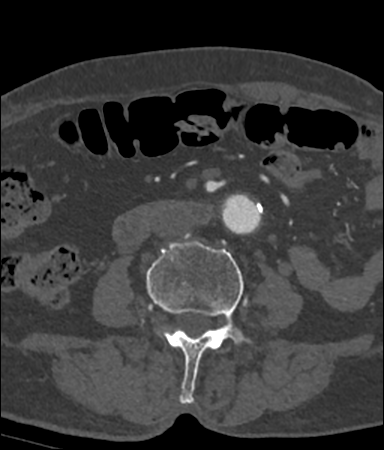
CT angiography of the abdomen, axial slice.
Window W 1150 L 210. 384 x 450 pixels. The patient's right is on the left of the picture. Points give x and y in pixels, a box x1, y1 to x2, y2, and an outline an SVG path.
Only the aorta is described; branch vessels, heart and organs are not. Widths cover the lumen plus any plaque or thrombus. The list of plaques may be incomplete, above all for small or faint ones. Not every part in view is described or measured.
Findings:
Abdominal aorta outline M242 192L252 195L260 203L263 213L260 224L253 231L241 234L234 233L224 224L221 213L224 202L231 195Z: no aneurysm, dissection or stenosis. Lumen: outline M237 195H242L252 203L260 215L257 224L250 231H235L224 220L227 201Z. Non-calcified plaque or thrombus: (x=250, y=197), on the left anterior side, near 50 HU. Wall calcification: (x=259, y=207), along the left wall.
Summary:
No aneurysm, dissection or stenosis here. Atherosclerosis, with calcified plaque and non-calcified plaque or thrombus.